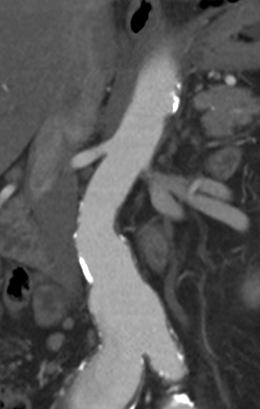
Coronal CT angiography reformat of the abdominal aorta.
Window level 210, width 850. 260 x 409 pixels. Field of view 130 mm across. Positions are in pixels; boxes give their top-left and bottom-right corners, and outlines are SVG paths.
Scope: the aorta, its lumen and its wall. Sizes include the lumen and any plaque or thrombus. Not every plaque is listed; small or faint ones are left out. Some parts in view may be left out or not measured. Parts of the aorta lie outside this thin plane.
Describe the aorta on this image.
Aorta from the diaphragm to the abdominal part: outline M161 47L170 50L168 53L179 77L176 111L163 120V131L148 166L132 182L119 208L79 211L89 182L104 158L102 143L110 140L118 128L146 60L157 54Z
- finding: not aneurysmal, dissected or narrowed
- size: cut off-center by this plane
- calcified plaque: (x=175, y=106)
Abdominal aorta: outline M78 210H116L113 226L126 237L141 278L159 296L165 318L183 343L178 345L183 359L83 358L89 352H97L102 342L97 325L91 323L93 315L89 309L87 282L79 268L77 248L71 238L78 229L74 224Z
- finding: aneurysmal dilatation
- size: up to about 34 mm wide on this picture
- non-calcified wall material: (x=91, y=354)
- calcified plaque: (x=75, y=235); (x=85, y=269); (x=180, y=357)